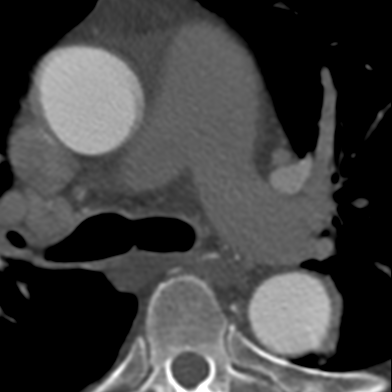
Transverse CT angiogram image through the chest.
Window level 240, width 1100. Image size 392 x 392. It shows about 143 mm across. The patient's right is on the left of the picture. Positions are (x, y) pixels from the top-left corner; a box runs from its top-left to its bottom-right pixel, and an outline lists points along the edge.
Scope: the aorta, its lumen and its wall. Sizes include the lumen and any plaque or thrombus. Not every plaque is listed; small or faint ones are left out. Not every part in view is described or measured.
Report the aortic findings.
Ascending aorta: (40, 48)-(135, 152)
- finding: borderline calibre; not dissected or narrowed
- size: about 37 mm across
- patent lumen: about 430 HU
Descending aorta: (250, 274)-(338, 351)
- finding: wider than usual
- size: measuring 33 by 28 mm
- patent lumen: about 430 HU